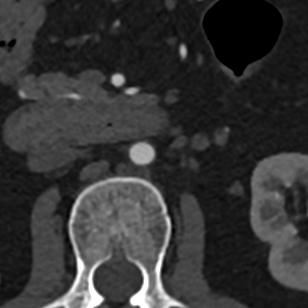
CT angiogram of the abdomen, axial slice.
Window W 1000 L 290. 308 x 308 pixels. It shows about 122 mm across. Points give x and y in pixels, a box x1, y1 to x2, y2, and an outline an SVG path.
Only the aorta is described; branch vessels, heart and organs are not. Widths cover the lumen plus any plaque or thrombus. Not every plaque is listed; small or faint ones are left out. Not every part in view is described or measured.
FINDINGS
Abdominal aorta outline M138 143L148 144L154 150V156L145 164H138L131 159V148Z: normal, about 9 mm across.
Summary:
Normal aorta here.